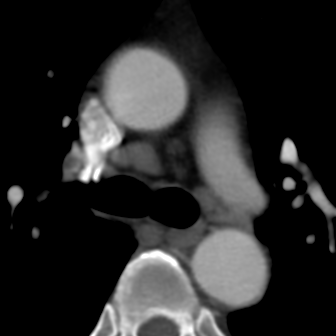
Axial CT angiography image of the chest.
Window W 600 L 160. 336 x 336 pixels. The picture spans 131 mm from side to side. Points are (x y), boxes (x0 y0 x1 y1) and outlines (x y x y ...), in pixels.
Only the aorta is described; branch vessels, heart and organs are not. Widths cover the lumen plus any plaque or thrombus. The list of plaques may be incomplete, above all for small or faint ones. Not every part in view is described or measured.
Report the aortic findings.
Ascending aorta (110 50 183 127): no aneurysm, dissection or stenosis, measuring 31 by 29 mm.
Descending aorta (194 231 264 303): single lumen, without aneurysm or stenosis, 29 x 26 mm. Patent lumen: about 240 HU.